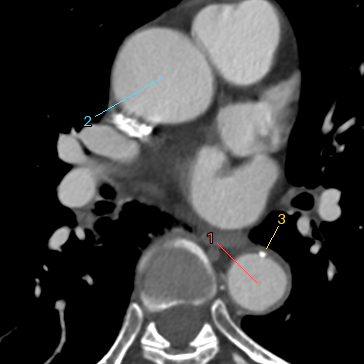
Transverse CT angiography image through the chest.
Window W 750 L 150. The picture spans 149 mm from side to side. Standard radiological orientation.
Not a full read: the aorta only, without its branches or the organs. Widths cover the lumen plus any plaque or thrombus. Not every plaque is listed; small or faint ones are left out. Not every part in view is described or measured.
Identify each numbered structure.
1. Contrast-filled lumen of the descending aorta.
2. Contrast-filled lumen of the proximal ascending aorta.
3. Wall calcification in the descending aorta.
Mild dilatation of the proximal ascending aorta. Atherosclerosis, with calcified and non-calcified wall material.